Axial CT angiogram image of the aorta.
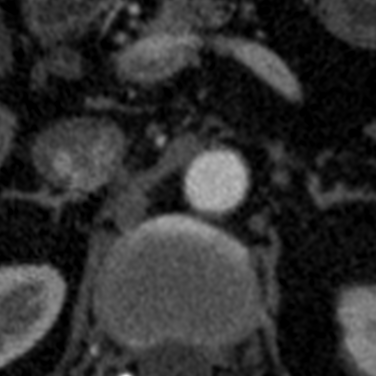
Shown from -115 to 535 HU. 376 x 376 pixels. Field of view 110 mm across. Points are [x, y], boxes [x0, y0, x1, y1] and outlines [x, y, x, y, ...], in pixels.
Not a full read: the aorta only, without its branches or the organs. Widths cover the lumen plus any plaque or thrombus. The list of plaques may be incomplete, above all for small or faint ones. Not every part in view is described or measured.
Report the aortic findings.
Aorta outline [204, 150, 225, 150, 246, 169, 244, 195, 225, 211, 201, 211, 185, 193, 187, 167]: single lumen, without aneurysm or stenosis, measuring 19 by 18 mm.